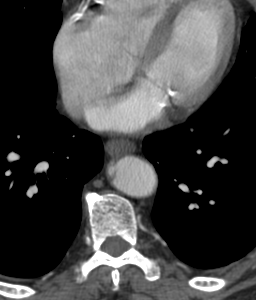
Transverse CT angiography image through the chest.
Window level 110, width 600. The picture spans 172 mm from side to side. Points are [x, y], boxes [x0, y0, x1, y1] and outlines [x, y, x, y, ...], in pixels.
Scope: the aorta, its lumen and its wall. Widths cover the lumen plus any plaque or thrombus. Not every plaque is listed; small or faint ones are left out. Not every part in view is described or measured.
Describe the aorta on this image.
Descending thoracic aorta: [108, 155, 154, 195]
- finding: not aneurysmal, dissected or narrowed
- size: short axis about 24 mm (oblique cut)
- lumen: about 220 HU
- non-calcified plaque or thrombus: outline [122, 155, 126, 156, 120, 159, 114, 167, 117, 170, 116, 178, 112, 181, 109, 174, 115, 168, 112, 166, 109, 172, 109, 165, 116, 157], along the right anterior wall